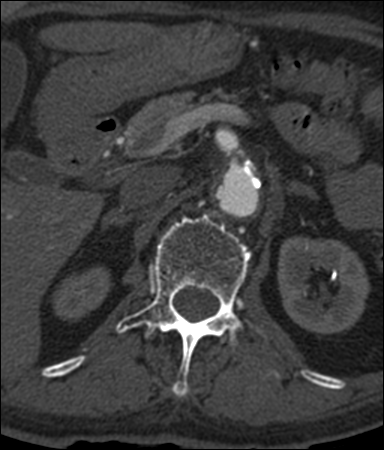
Transverse CT angiogram image through the abdomen.
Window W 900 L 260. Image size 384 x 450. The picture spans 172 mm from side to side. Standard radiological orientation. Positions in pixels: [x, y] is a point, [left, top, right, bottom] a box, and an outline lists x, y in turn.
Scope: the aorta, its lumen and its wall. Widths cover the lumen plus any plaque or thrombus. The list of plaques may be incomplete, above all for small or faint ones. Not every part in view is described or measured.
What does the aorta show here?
Abdominal aorta outline [237, 156, 245, 156, 252, 163, 260, 180, 257, 206, 245, 216, 235, 216, 216, 209, 209, 200, 213, 173]: wall thickened by plaque or thrombus, with at most mild narrowing of the lumen, 27 x 23 mm. Contrast-filled lumen: outline [233, 159, 237, 160, 240, 169, 258, 192, 257, 206, 245, 216, 225, 212, 219, 206, 216, 197, 218, 187, 225, 183, 224, 175], 65% of the cross-section, near 380 HU. Non-calcified wall material: [215, 203], on the right posterior side; [221, 170], on the right anterior side. Wall calcification: [257, 184], on the left anterior side.